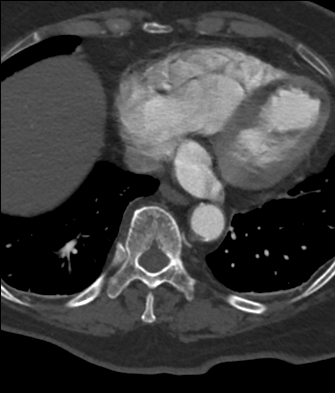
Transverse CT angiography image through the chest.
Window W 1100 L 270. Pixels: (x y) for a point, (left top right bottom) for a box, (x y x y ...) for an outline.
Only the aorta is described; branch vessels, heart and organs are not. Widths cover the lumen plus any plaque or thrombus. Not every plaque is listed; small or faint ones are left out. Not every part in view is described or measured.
Findings:
Descending thoracic aorta outline (202 202 216 204 222 209 226 217 226 228 214 240 200 240 190 231 188 222 190 212): not aneurysmal, dissected or narrowed. Contrast-filled lumen: (208 221).
Summary:
No aneurysm, dissection or stenosis here.